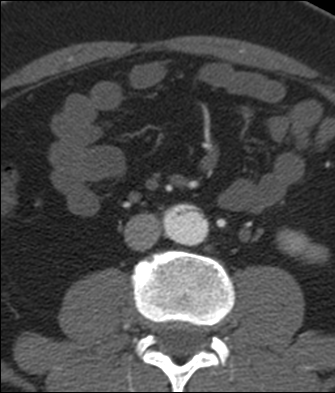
Transverse CT angiogram image through the abdomen.
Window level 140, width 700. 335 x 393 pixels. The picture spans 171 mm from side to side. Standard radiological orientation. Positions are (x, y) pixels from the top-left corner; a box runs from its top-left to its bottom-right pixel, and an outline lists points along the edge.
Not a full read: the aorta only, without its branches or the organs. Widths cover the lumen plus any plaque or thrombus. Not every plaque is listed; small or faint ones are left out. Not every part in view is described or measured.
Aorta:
Abdominal aorta (164, 204)-(207, 244): dissected, with a true and a false lumen, 24 x 20 mm. True lumen: outline (179, 204) (182, 205) (181, 210) (186, 205) (192, 206) (194, 210) (185, 214) (180, 214) (178, 211) (176, 213) (173, 207), along the anterior wall, about 210 HU. False lumen: (180, 228), about 300 HU.
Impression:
Dissection of the abdominal aorta.